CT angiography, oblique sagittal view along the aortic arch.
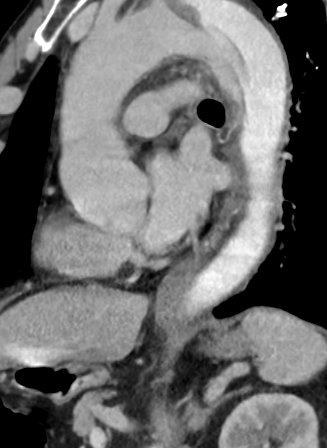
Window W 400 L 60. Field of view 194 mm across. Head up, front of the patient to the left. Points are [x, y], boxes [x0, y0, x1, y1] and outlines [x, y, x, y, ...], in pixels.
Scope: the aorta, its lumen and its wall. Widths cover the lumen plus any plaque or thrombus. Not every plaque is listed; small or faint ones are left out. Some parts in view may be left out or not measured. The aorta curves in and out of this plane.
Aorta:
Aorta from the ascending part to the arch [62, 18, 150, 159]: single lumen, without dissection or stenosis; this cut does not show the true width, only partly in this plane.
Aorta from the arch to the descending thoracic part outline [181, 0, 229, 0, 253, 15, 279, 48, 286, 90, 262, 253, 228, 293, 191, 315, 186, 314, 186, 293, 237, 234, 252, 200, 252, 184, 240, 146, 240, 105, 205, 58, 176, 52, 151, 67, 125, 20, 163, 6, 180, 19, 198, 22, 199, 14]: dissection, up to about 40 mm wide on this picture. True lumen: outline [146, 8, 168, 9, 194, 30, 205, 30, 204, 34, 218, 37, 217, 42, 233, 43, 241, 64, 247, 65, 244, 73, 231, 72, 239, 85, 241, 105, 221, 85, 206, 55, 173, 52, 150, 66, 125, 20, 125, 16], near 140 HU. False lumen: [262, 99], near 200 HU.
Summary:
Dissection of the aortic arch and descending aorta. The ascending aorta is spared: Stanford type B.